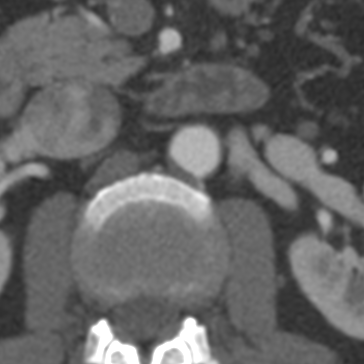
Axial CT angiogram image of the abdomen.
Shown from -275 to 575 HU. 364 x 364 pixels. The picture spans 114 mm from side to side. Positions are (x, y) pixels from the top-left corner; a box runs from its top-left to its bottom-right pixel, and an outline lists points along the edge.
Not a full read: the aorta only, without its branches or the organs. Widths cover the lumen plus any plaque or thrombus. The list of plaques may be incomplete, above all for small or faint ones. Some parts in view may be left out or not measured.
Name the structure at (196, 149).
Contrast-filled lumen of the abdominal aorta.
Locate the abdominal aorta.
Outline (190, 126) (202, 126) (218, 142) (218, 159) (202, 175) (194, 175) (172, 157) (174, 138).
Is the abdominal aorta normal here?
Not aneurysmal, dissected or narrowed.
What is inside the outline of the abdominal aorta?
Contrast-filled lumen: near 320 HU.
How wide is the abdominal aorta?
About 15 mm across.